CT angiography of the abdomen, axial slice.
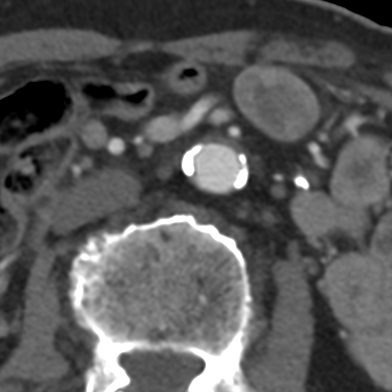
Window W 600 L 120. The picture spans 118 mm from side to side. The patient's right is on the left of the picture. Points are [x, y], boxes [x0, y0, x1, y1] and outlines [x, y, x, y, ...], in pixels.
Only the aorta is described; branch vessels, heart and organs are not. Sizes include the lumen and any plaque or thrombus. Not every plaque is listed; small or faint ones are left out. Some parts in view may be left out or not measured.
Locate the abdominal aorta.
[186, 141, 245, 191].
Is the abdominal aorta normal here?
Single lumen, without aneurysm or stenosis.
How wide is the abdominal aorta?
About 15 mm wide, cut at a slant.
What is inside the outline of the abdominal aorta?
Lumen: outline [210, 144, 227, 147, 239, 159, 232, 185, 222, 191, 214, 191, 197, 179, 195, 157], about 260 HU. Calcified plaque: [187, 166], on the right side; [242, 178], on the left side.